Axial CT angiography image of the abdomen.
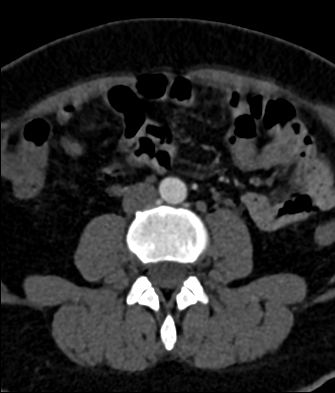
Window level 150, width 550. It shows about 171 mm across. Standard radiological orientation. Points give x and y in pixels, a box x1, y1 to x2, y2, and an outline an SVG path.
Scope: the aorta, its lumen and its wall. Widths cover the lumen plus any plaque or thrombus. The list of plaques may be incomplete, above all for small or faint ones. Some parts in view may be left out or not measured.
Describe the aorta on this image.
Abdominal aorta x1=160 y1=178 x2=185 y2=203: normal, measuring 14 by 13 mm. Contrast-filled lumen: near 240 HU.